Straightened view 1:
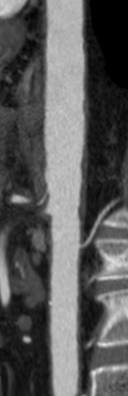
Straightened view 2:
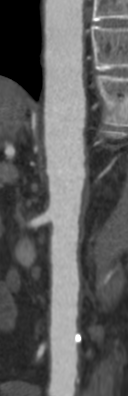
CT angiography: the aorta straightened along its center line, two perpendicular views.
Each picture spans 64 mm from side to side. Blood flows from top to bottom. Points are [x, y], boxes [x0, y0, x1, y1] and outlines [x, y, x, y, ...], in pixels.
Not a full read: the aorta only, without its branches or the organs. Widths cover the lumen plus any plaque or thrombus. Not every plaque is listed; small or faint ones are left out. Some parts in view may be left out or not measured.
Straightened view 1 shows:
Aorta from the descending thoracic part to the abdominal part: [43, 0, 85, 395]
- finding: no aneurysm, dissection or stenosis
- size: up to about 21 mm wide on this picture
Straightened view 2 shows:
Aorta from the descending thoracic part to the abdominal part: [43, 0, 86, 395]
- finding: single lumen, without aneurysm or stenosis
- size: greatest width here about 20 mm
- wall calcification: [78, 338]
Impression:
No aneurysm, dissection or stenosis here. Atherosclerosis, with aortic wall calcification.